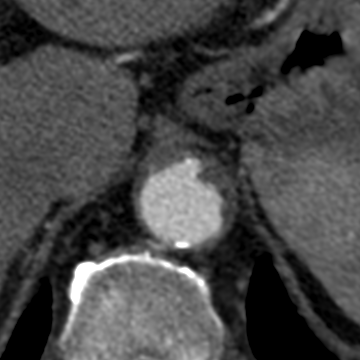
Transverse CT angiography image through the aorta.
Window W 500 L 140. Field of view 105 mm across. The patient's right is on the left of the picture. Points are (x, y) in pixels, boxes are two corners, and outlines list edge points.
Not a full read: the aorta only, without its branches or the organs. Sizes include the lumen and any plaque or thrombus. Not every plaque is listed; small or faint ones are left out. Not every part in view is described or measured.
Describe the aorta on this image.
Aorta: (140, 149)-(235, 247)
- finding: single lumen, without aneurysm or stenosis
- size: diameter about 28 mm
- patent lumen: (179, 207)
- non-calcified plaque or thrombus: outline (173, 149) (200, 149) (216, 156) (228, 168) (235, 184) (235, 213) (226, 229) (220, 229) (222, 200) (216, 189) (197, 180) (200, 162) (196, 158) (182, 155) (170, 167) (149, 174) (146, 184) (140, 185) (140, 177) (149, 173) (154, 161), on the left anterior side